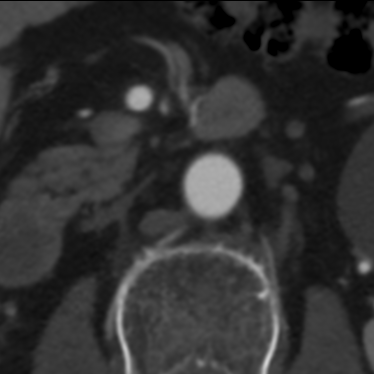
Axial CT angiogram image of the abdomen.
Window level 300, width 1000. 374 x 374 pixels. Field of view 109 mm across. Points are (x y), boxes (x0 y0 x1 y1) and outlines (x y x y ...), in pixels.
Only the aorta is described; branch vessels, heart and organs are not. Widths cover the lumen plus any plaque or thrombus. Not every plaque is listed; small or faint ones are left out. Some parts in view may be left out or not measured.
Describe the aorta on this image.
Abdominal aorta: (185 154 241 217)
- finding: unremarkable
- size: about 18 mm across